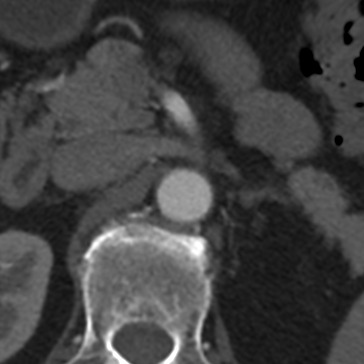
Axial CT angiogram image of the abdomen.
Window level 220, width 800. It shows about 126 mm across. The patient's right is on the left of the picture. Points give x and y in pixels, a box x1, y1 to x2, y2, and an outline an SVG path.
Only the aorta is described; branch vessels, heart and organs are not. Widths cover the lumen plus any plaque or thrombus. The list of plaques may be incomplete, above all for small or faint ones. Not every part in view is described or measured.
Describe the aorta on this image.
Abdominal aorta: x1=159 y1=170 x2=209 y2=220
- finding: not aneurysmal, dissected or narrowed
- size: measuring 18 by 17 mm
- lumen: about 300 HU